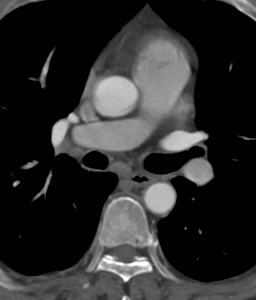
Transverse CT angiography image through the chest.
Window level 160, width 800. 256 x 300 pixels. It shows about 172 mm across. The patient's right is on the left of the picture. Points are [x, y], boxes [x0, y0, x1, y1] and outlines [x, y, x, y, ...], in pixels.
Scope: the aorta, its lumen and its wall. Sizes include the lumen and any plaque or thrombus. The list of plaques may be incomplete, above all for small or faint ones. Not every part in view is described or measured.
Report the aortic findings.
Proximal ascending aorta [95, 77, 137, 115]: single lumen, without aneurysm or stenosis, diameter about 28 mm.
Descending aorta [145, 183, 174, 212]: no aneurysm, dissection or stenosis, about 20 mm across.